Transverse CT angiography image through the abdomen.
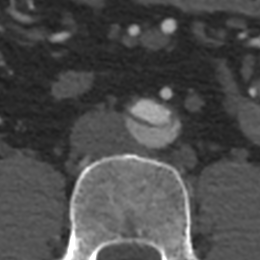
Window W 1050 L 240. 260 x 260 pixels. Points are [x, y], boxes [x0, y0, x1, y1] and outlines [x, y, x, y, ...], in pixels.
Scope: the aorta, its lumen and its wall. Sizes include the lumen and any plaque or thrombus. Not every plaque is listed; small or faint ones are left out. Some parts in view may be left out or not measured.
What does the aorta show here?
Abdominal aorta: outline [140, 100, 151, 100, 161, 105, 177, 123, 175, 135, 163, 145, 146, 145, 130, 131, 128, 121, 132, 108]
- finding: dissection
- true lumen: [152, 112], on the anterior side, about 400 HU
- false lumen: [152, 136], on the posterior side, about 270 HU